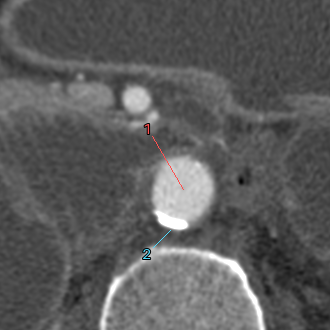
CT angiography of the abdomen, axial slice.
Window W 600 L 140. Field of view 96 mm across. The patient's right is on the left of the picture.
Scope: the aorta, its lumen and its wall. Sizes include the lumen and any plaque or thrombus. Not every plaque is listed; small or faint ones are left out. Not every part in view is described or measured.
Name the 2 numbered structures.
1. Patent lumen of the abdominal aorta.
2. Calcified plaque in the abdominal aorta.
No aneurysm, dissection or stenosis here. Atherosclerosis, with calcified plaque.